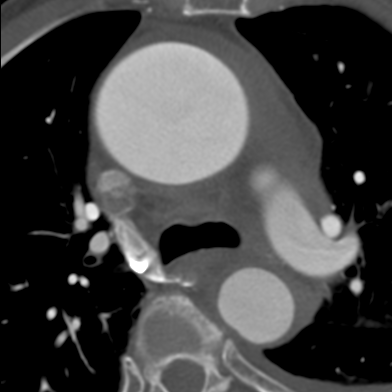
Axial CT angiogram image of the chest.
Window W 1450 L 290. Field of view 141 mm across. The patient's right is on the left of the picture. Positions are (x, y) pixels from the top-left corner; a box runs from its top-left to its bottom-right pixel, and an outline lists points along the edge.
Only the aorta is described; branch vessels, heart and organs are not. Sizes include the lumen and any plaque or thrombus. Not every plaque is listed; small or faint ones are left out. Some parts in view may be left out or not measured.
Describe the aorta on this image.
Ascending aorta (93, 42)-(251, 184): aneurysm, 57 x 51 mm.
Descending thoracic aorta (217, 266)-(294, 343): single lumen, without aneurysm or stenosis, 30 x 26 mm. Patent lumen: about 480 HU.